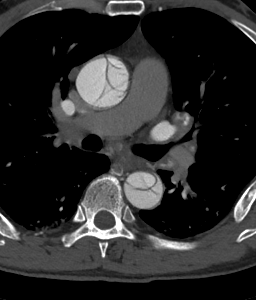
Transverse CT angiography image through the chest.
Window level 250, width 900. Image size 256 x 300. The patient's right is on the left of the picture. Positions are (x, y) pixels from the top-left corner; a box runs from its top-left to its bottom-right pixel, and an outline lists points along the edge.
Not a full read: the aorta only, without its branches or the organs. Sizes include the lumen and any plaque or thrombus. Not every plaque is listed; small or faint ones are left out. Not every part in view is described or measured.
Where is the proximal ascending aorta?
Outline (110, 56) (115, 57) (120, 61) (127, 71) (128, 77) (125, 94) (120, 101) (115, 104) (104, 107) (94, 107) (85, 101) (80, 95) (76, 86) (76, 79) (86, 64) (96, 59) (107, 58).
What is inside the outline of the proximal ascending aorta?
True lumen: outline (110, 57) (115, 57) (114, 60) (110, 61) (113, 67) (114, 65) (116, 65) (118, 69) (119, 67) (125, 67) (125, 70) (121, 71) (127, 72) (128, 74) (126, 88) (116, 87) (109, 82) (107, 73) (108, 61) (111, 60), along the left anterior wall, about 440 HU. False lumen: outline (100, 58) (106, 60) (106, 64) (100, 67) (101, 72) (105, 73) (102, 82) (107, 82) (113, 89) (123, 89) (124, 96) (110, 106) (105, 106) (104, 103) (103, 106) (94, 106) (88, 103) (88, 100) (84, 100) (80, 95) (76, 86) (77, 76) (82, 68), on the right posterior side, about 450 HU.
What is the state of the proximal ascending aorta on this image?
Dissected, with a true and a false lumen.
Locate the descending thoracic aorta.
Outline (136, 172) (154, 173) (159, 178) (162, 184) (162, 193) (158, 204) (155, 206) (140, 208) (133, 205) (126, 197) (124, 183) (128, 175).
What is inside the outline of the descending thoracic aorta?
True lumen: (140, 179), on the anterior side. False lumen: outline (157, 178) (159, 178) (162, 184) (162, 193) (158, 204) (149, 208) (140, 208) (133, 205) (128, 200) (124, 191) (124, 186) (126, 184) (132, 182) (138, 187) (139, 190) (141, 188) (145, 188) (146, 190) (150, 189) (151, 185) (156, 183), on the posterior side, about 390 HU.
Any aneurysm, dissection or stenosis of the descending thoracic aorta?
Dissected, with a true and a false lumen.
The ascending aorta is involved: Stanford type A.